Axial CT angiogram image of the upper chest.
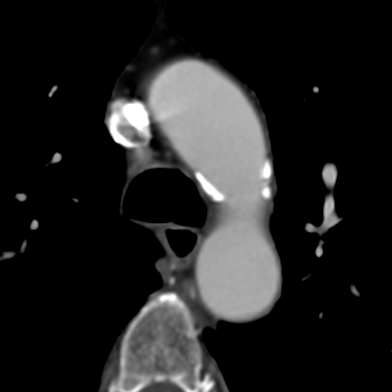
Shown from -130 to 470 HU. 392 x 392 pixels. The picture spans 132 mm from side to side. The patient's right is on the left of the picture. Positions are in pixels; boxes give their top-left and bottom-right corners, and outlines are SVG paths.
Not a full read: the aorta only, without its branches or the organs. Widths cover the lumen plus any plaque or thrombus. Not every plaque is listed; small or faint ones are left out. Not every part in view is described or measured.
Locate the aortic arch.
Outline M175 62H201L229 80L255 114L263 148L271 158L269 195L259 205L257 226L275 260L277 285L271 301L245 317H226L214 311L202 297L198 281L202 247L224 224L228 208L188 172V162L148 110L154 79Z.
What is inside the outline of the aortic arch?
Lumen: near 270 HU. Wall calcification: (x=209, y=189); (x=267, y=172).
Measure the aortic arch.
Cut lengthwise, about 28 mm wide.
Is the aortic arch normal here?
No aneurysm, dissection or stenosis.